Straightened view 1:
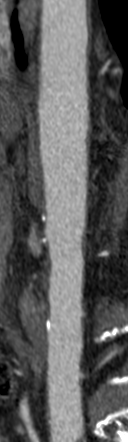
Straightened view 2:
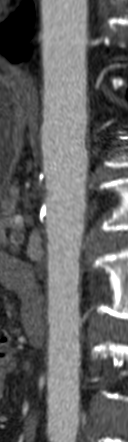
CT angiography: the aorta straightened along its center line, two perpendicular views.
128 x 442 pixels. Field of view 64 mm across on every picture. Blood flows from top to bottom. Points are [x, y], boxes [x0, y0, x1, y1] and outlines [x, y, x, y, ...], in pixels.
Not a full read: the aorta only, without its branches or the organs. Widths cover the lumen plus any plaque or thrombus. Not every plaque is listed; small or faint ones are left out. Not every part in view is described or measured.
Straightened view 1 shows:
Aorta from the descending thoracic part to the abdominal part [37, 0, 91, 441]: single lumen, without aneurysm or stenosis, greatest width here about 26 mm. Non-calcified plaque or thrombus: [44, 201]; outline [87, 132, 91, 135, 91, 156, 89, 176, 86, 178, 85, 138]. Wall calcification: [43, 218]; [48, 324].
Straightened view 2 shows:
Aorta from the descending thoracic part to the abdominal part [37, 0, 91, 441]: single lumen, without aneurysm or stenosis, greatest width here about 26 mm. Non-calcified plaque or thrombus: [40, 97]; [88, 110]. Wall calcification: [41, 176]; [42, 212].
IMPRESSION
No aneurysm, dissection or stenosis here. Atherosclerosis, with calcified and non-calcified wall material.